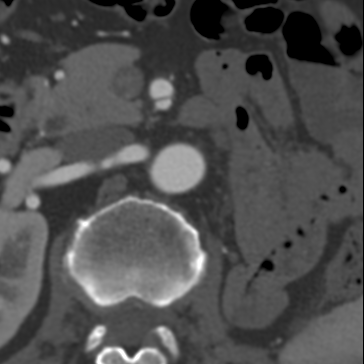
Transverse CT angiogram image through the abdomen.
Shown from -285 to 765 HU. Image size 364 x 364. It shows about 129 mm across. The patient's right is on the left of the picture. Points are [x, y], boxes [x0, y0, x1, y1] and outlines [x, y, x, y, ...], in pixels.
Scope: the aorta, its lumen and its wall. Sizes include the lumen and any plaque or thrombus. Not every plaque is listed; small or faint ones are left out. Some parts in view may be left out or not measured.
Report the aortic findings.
Abdominal aorta [151, 145, 204, 193]: normal, measuring 20 by 17 mm. Patent lumen: about 410 HU.